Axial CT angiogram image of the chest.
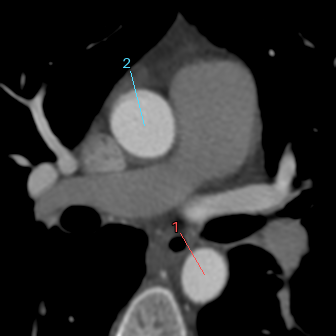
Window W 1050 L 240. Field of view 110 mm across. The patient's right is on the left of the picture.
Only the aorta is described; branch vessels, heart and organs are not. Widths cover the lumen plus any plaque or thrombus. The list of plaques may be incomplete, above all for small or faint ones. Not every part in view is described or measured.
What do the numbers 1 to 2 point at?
1. Patent lumen of the descending thoracic aorta.
2. Patent lumen of the ascending aorta.
Normal aorta here.